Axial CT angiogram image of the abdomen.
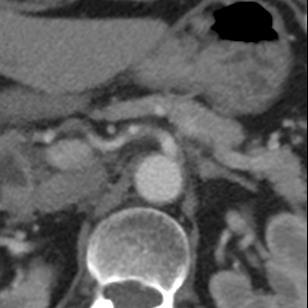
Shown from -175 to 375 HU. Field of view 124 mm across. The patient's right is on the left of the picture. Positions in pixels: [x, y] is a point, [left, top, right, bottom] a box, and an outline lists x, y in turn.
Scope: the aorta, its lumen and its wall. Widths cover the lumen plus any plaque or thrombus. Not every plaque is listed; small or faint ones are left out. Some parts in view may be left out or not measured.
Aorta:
Abdominal aorta outline [153, 157, 169, 157, 177, 165, 180, 186, 168, 199, 148, 199, 139, 190, 139, 167]: no aneurysm, dissection or stenosis, about 18 mm across. Lumen: near 200 HU.
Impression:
No aneurysm, dissection or stenosis here.